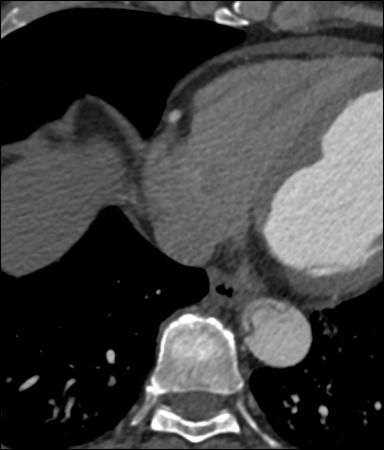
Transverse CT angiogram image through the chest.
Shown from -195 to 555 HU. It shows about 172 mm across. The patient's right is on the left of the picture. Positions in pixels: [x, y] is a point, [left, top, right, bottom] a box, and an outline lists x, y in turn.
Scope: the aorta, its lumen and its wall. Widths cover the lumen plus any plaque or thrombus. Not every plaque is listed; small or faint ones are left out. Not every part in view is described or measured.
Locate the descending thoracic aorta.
[243, 300, 309, 365].
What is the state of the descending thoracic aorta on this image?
Dissection, with two lumens.
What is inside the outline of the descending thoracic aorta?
True lumen: [258, 316], on the right anterior side, near 250 HU. False lumen: [282, 339], near 280 HU.
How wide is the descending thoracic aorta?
33 x 27 mm.